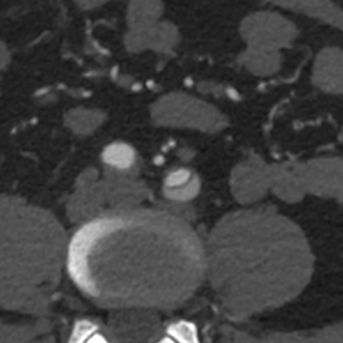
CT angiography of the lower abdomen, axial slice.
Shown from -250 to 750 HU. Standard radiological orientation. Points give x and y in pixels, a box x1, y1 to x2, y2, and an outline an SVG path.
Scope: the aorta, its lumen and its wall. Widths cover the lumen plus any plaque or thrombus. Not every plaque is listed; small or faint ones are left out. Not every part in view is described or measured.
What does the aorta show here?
Right iliac artery: x1=103 y1=145 x2=136 y2=178
- finding: dissection
- true lumen: outline M108 145L131 147L134 152L131 165L115 167L105 162L103 152Z, about 410 HU
- non-calcified plaque or thrombus: (x=115, y=173), on the posterior side
Left iliac artery: x1=165 y1=170 x2=196 y2=199
- finding: dissected, with a true and a false lumen
- true lumen: (x=178, y=178), on the right anterior side; (x=193, y=184), on the left side
- false lumen: (x=184, y=194), on the posterior side, near 250 HU